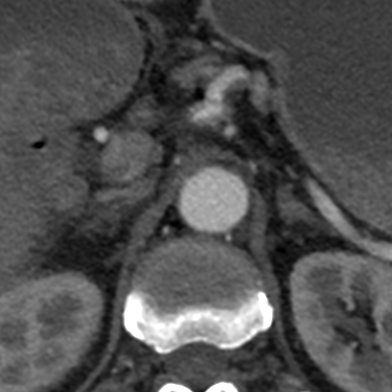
Axial CT angiography image of the aorta.
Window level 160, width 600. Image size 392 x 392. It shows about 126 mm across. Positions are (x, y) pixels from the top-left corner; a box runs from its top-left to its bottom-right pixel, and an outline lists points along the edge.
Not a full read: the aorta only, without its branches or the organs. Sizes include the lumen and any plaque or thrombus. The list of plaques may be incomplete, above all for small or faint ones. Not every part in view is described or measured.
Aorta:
Aorta (181, 168)-(247, 230): not aneurysmal, dissected or narrowed, diameter about 21 mm.
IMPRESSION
No aneurysm, dissection or stenosis here.